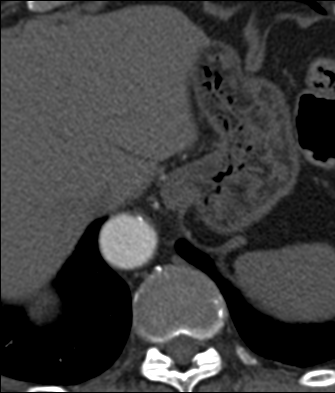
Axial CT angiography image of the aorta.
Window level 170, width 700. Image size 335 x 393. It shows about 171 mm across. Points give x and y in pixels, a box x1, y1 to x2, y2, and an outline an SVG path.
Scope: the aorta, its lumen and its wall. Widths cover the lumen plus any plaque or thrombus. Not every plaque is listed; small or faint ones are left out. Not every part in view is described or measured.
Findings:
Aorta x1=101 y1=215 x2=155 y2=268: single lumen, without aneurysm or stenosis, about 28 mm across. Patent lumen: near 280 HU. Calcified plaque: (x=140, y=219), on the left anterior side.
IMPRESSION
No aneurysm, dissection or stenosis here. Calcified plaque.